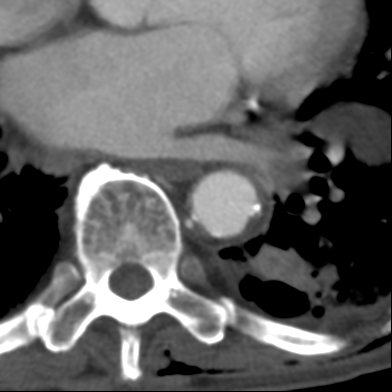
Transverse CT angiography image through the chest.
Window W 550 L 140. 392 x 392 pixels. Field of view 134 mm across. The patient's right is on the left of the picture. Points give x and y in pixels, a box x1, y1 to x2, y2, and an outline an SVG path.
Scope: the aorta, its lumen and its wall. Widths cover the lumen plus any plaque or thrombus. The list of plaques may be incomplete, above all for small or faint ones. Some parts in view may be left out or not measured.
Aorta:
Descending aorta outline M218 172L251 178L267 194V214L263 224L253 234L235 242H204L188 226L190 192Z: non-enhancing thickening of the wall, 29 x 24 mm. Lumen: outline M218 172L245 178L254 189V213L231 234L209 231L200 220L193 218L196 211L194 194L208 176Z, taking 65% of the vessel's area, near 260 HU. Wall thickening: (x=199, y=230), on the right posterior side; (x=254, y=223), on the left side.
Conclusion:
Non-enhancing wall thickening of the descending aorta.